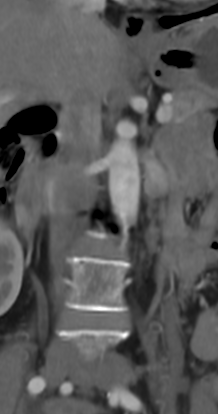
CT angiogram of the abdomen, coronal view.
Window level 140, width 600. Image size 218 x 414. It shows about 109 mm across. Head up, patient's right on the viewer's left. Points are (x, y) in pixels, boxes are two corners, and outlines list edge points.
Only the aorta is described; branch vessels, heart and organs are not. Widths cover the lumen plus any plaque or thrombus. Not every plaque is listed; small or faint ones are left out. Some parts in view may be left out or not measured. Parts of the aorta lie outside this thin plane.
Aorta:
Abdominal aorta (106, 140)-(138, 224): not aneurysmal, dissected or narrowed, greatest width here about 14 mm.
Summary:
No aneurysm, dissection or stenosis here.